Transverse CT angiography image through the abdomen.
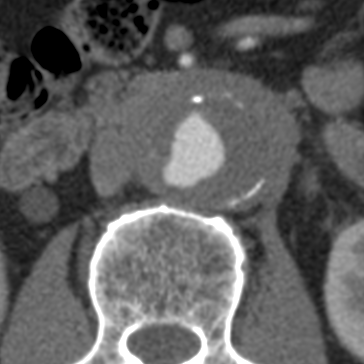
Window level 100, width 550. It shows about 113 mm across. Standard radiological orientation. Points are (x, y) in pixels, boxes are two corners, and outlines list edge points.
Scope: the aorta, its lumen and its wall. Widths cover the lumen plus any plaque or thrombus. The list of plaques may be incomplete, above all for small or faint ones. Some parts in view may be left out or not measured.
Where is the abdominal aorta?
(152, 94)-(266, 208).
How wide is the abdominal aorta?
Diameter about 36 mm.
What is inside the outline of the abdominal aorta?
Lumen: outline (191, 114) (197, 114) (216, 133) (223, 147) (223, 160) (209, 175) (181, 186) (167, 181) (165, 168) (172, 160) (176, 131), on the right side. Non-calcified plaque or thrombus: (242, 146). Calcified plaque: (197, 99), on the anterior side.
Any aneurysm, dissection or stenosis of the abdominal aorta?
Aneurysmal dilatation.